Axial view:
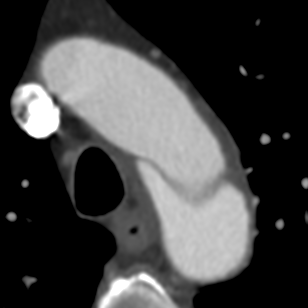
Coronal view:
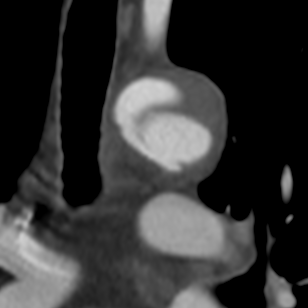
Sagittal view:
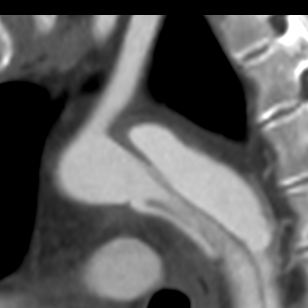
Enlarged CT angiography views of one spot on the aorta in three planes.
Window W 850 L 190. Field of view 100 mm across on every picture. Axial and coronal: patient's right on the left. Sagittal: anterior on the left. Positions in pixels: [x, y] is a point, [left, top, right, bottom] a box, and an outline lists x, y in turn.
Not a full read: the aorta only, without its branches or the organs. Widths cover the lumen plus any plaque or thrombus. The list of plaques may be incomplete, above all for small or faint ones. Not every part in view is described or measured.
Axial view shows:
Aortic arch outline [70, 38, 120, 46, 158, 67, 185, 92, 218, 140, 224, 175, 245, 196, 251, 221, 249, 250, 226, 277, 188, 279, 171, 264, 134, 156, 39, 86, 43, 55]: partly dissected, cut lengthwise, about 29 mm wide. True lumen: outline [70, 38, 93, 38, 126, 48, 158, 67, 185, 92, 218, 140, 224, 156, 224, 171, 205, 194, 184, 194, 167, 179, 161, 165, 138, 163, 135, 155, 110, 143, 54, 93, 43, 91, 43, 55, 60, 40], near 390 HU. False lumen: [206, 237], about 420 HU.
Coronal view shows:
Aortic arch [113, 78, 211, 169]: dissected, though this cut is not the best view of it, only partly in this plane. True lumen: [171, 139]. False lumen: [141, 99], near 430 HU.
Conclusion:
Dissection in part of the aortic arch.